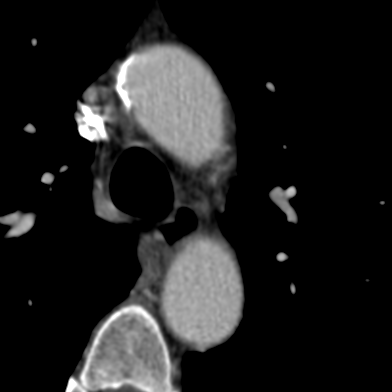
Transverse CT angiography image through the chest.
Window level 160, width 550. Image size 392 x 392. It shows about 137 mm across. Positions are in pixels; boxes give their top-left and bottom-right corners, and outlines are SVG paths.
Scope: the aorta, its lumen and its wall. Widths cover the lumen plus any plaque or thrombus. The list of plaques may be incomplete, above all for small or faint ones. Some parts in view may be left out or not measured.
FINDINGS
Ascending aorta outline M154 46H176L210 73L220 92L222 133L228 139V146L223 151L201 162H188L162 145L131 112L123 108V94L115 85L123 58L129 52H143Z: single lumen, without aneurysm or stenosis, about 30 mm wide, cut at a slant. Calcified plaque: (x=122, y=93), on the right anterior side.
Descending aorta outline M197 238L216 242L230 256L241 287L235 324L224 337L208 345H196L181 337L167 323L163 312V285L167 272L175 258Z: not aneurysmal, dissected or narrowed, about 27 mm wide, cut at a slant.
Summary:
No aneurysm, dissection or stenosis here. Atherosclerosis, with calcified plaque.